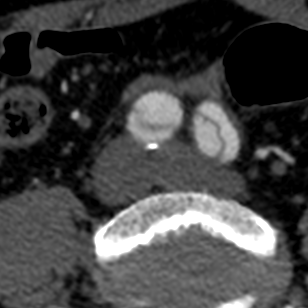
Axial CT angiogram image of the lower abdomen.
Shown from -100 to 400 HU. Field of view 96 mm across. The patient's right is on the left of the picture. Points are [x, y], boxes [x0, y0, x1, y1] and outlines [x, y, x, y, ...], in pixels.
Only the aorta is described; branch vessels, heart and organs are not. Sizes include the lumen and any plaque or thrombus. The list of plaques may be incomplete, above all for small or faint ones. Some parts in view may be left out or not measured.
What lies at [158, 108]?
False lumen of the right iliac artery.
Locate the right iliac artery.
Outline [149, 93, 169, 95, 183, 111, 183, 119, 172, 127, 156, 154, 147, 154, 130, 130, 130, 115, 136, 102].
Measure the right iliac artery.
About 13 mm wide, cut at a slant.
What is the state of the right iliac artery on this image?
Dissection, with two lumens.
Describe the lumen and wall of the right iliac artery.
True lumen: [146, 134], on the right posterior side. False lumen: [158, 108], along the anterior wall, near 240 HU. Wall calcification: [152, 146], on the posterior side.
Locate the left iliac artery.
Outline [203, 104, 215, 104, 236, 132, 236, 152, 232, 156, 208, 154, 199, 148, 190, 115].
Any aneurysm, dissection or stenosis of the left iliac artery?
Dissection, with two lumens.
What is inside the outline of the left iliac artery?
True lumen: outline [197, 116, 217, 130, 221, 145, 214, 154, 199, 148, 194, 130], along the right posterior wall. False lumen: [226, 132], along the left wall, about 250 HU.
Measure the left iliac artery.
About 12 mm wide, cut at a slant.